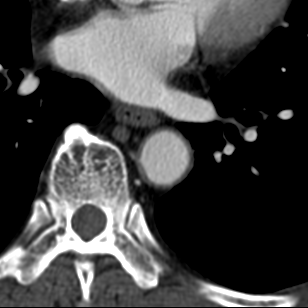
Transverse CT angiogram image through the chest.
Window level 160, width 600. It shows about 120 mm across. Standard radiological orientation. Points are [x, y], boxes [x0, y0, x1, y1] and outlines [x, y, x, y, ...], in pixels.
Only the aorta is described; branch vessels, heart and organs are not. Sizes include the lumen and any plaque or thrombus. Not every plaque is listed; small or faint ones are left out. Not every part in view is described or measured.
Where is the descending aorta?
[142, 133, 187, 182].
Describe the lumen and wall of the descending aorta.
Patent lumen: about 260 HU.
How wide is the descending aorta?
Measuring 20 by 18 mm.
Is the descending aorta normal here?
Single lumen, without aneurysm or stenosis.